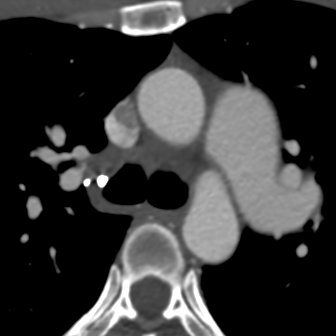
Axial CT angiography image of the chest.
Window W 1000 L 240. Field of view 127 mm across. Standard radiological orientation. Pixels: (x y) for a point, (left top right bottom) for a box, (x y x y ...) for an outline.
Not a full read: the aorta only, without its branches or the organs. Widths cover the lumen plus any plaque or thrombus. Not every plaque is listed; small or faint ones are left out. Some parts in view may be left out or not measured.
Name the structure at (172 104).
Contrast-filled lumen of the ascending aorta.
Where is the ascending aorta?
(139 69 204 142).
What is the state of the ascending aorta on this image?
Normal.
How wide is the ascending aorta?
About 24 mm wide, cut at a slant.
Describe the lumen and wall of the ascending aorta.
Contrast-filled lumen: near 380 HU.
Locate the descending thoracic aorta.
(183 171 237 260).
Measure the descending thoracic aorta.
Short axis about 20 mm (oblique cut).
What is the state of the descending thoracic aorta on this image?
Normal.
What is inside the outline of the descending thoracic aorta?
Contrast-filled lumen: about 390 HU.